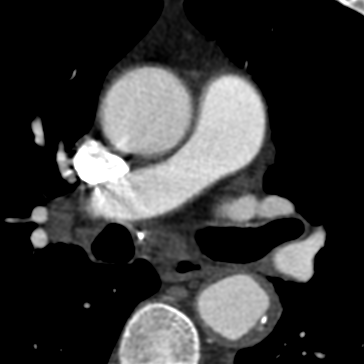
Transverse CT angiogram image through the chest.
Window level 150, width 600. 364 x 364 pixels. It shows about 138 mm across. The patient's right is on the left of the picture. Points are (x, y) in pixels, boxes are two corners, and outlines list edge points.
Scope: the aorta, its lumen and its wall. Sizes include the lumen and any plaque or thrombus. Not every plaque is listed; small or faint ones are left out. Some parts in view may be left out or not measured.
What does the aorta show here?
Proximal ascending aorta outline (129, 69) (166, 70) (174, 74) (187, 91) (187, 127) (181, 138) (165, 151) (126, 151) (104, 131) (103, 106) (108, 86): single lumen, without aneurysm or stenosis, 34 x 32 mm. Lumen: about 290 HU.
Descending aorta outline (225, 269) (255, 272) (268, 283) (275, 297) (275, 319) (271, 328) (261, 340) (247, 347) (217, 344) (203, 332) (196, 318) (196, 297) (200, 288) (209, 277): non-enhancing wall thickening beside the lumen, 31 x 30 mm. Lumen: outline (232, 276) (250, 277) (268, 297) (268, 306) (263, 315) (236, 338) (228, 338) (216, 331) (205, 322) (198, 310) (198, 299) (202, 292), taking 60% of the vessel's area. Wall thickening: (255, 334), nearly circumferential, near 40 HU. Calcified plaque: (263, 320), along the left posterior wall.